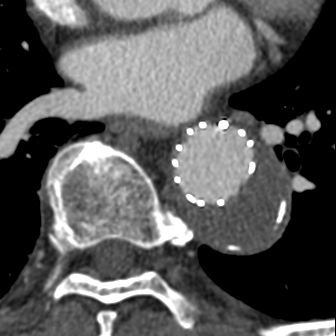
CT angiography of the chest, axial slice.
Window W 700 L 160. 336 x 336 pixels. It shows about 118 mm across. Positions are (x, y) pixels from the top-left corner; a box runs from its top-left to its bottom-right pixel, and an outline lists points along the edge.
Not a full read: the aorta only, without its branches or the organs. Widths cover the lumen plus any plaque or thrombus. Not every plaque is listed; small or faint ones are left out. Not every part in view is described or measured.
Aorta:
Descending thoracic aorta (168, 122)-(287, 251): dissection, 48 x 40 mm. True lumen: outline (207, 124) (224, 136) (233, 126) (251, 153) (247, 180) (238, 193) (232, 196) (228, 188) (215, 195) (214, 203) (181, 188) (183, 178) (175, 172) (179, 165) (175, 153) (183, 150) (182, 143) (195, 126), on the right anterior side. Non-calcified wall material: outline (247, 131) (266, 142) (287, 176) (287, 214) (278, 214) (283, 221) (278, 233) (257, 251) (239, 251) (232, 244) (218, 249) (174, 209) (168, 179) (173, 178) (187, 200) (204, 206) (224, 204) (239, 193) (256, 167), on the left posterior side. A stent is in place; its struts show as bright spots around the lumen.
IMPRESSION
Dissection of the descending thoracic aorta.